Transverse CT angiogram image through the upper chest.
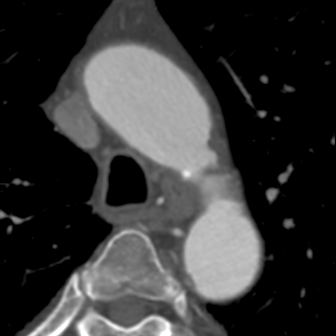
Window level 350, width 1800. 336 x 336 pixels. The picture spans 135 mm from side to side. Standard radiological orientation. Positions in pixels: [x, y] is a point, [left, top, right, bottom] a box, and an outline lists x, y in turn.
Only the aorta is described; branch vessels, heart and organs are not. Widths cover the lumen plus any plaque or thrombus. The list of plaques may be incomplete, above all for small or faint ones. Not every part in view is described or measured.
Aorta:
Aortic arch outline [123, 44, 146, 47, 168, 59, 190, 79, 207, 106, 210, 128, 240, 182, 240, 208, 258, 239, 257, 271, 236, 295, 221, 300, 206, 298, 196, 291, 184, 269, 184, 241, 201, 213, 194, 189, 177, 170, 131, 146, 88, 100, 83, 83, 85, 67, 107, 47]: wider than usual, cut lengthwise, about 36 mm wide. Contrast-filled lumen: near 660 HU. Non-calcified wall material: outline [209, 131, 215, 134, 227, 156, 230, 171, 240, 182, 237, 201, 228, 196, 224, 189, 225, 176, 203, 175, 207, 167, 216, 165, 216, 154, 208, 146]. Calcified plaque: [186, 173].
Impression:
Mild dilatation of the aortic arch. Calcified plaque and non-calcified plaque or thrombus.